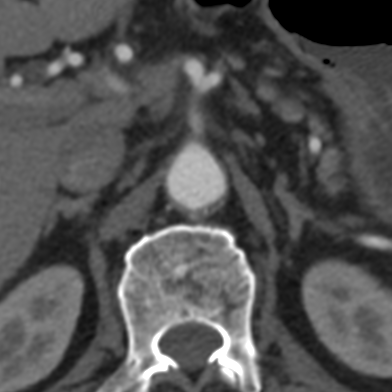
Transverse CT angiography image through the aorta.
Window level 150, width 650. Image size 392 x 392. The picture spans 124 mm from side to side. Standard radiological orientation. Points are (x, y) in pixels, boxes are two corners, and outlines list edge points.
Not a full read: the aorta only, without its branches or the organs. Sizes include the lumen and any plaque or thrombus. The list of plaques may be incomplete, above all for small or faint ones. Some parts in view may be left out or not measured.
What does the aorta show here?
[{"segment": "aorta", "location": "(162, 144)-(230, 215)", "finding": "single lumen, without aneurysm or stenosis", "size": "diameter about 22 mm"}]